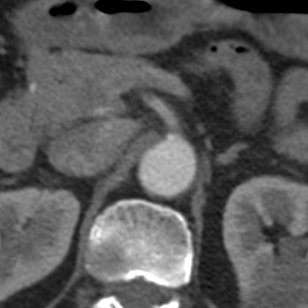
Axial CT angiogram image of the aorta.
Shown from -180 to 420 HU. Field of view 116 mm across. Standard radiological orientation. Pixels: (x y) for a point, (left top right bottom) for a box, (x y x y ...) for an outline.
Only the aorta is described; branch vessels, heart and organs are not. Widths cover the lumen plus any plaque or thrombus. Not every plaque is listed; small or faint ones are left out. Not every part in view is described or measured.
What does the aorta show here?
Aorta: (140 139 193 193)
- finding: unremarkable
- size: 22 x 19 mm
- lumen: about 230 HU